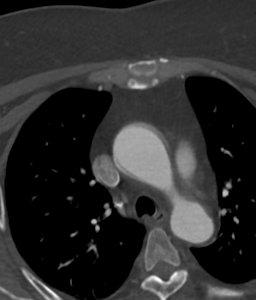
CT angiogram of the upper chest, axial slice.
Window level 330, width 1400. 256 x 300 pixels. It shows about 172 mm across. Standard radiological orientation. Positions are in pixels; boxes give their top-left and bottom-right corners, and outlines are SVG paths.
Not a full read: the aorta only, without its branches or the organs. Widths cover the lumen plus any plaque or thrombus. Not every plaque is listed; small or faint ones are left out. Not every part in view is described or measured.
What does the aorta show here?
Aortic arch outline M134 123L149 125L157 132L169 159L175 190L180 196L187 200L198 203L211 219L213 230L206 240L202 242H191L183 239L171 223L173 204L169 196L163 190L124 173L115 165L113 159L114 140L117 134L125 126Z: single lumen, without aneurysm or stenosis, cut lengthwise, about 34 mm wide. Contrast-filled lumen: near 520 HU.